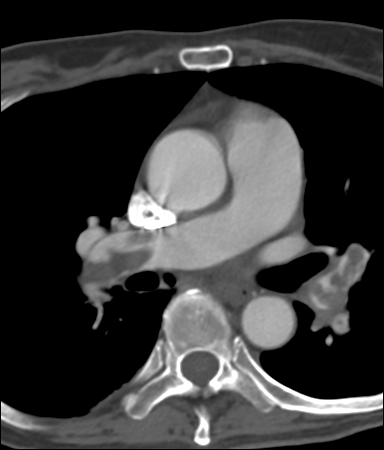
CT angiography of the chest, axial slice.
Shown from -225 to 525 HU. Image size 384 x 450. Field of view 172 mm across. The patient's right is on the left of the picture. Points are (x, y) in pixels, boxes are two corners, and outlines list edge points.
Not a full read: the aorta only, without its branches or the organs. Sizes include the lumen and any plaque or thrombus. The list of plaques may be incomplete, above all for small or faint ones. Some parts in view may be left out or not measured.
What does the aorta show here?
[{"segment": "descending thoracic aorta", "location": "(243, 297)-(291, 345)", "finding": "normal", "size": "diameter about 22 mm"}]